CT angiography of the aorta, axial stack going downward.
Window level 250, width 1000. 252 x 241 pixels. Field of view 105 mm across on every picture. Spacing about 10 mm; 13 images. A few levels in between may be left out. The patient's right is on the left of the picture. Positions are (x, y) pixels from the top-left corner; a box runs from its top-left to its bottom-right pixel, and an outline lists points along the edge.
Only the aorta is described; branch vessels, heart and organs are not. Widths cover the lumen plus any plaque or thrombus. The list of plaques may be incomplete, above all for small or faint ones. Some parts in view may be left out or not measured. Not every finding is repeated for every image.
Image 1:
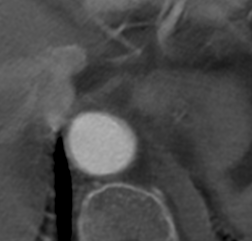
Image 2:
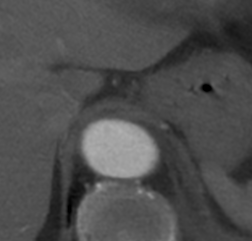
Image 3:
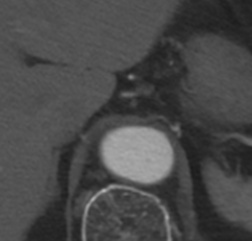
Image 2. Aorta outline (99, 121) (121, 121) (141, 129) (161, 156) (159, 165) (148, 175) (120, 177) (102, 174) (89, 162) (82, 149) (84, 134): single lumen, without aneurysm or stenosis, about 23 mm wide, cut at a slant. Non-calcified wall material: (157, 161), on the left side.
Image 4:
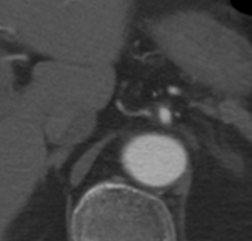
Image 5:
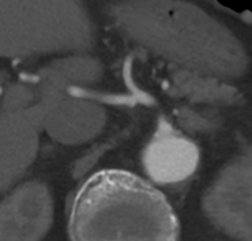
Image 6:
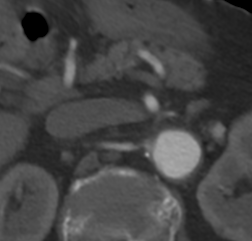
Image 4. Abdominal aorta outline (142, 136) (165, 137) (183, 150) (183, 170) (170, 182) (162, 185) (145, 183) (126, 165) (126, 149): single lumen, without aneurysm or stenosis, about 21 mm wide, cut at a slant.
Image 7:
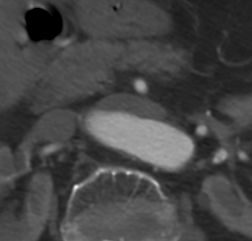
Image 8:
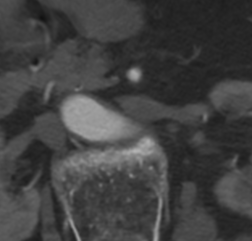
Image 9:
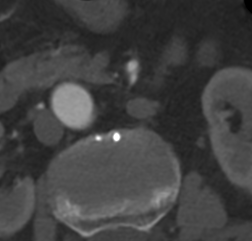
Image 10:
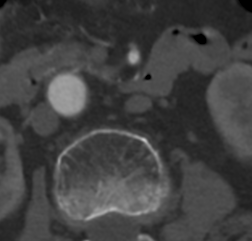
Image 9. Abdominal aorta outline (63, 86) (78, 87) (88, 96) (89, 117) (84, 124) (68, 125) (55, 112) (53, 98) (55, 92): no aneurysm, dissection or stenosis, short axis about 15 mm (oblique cut).
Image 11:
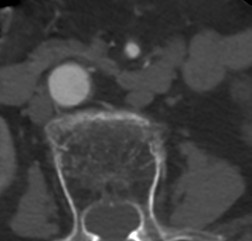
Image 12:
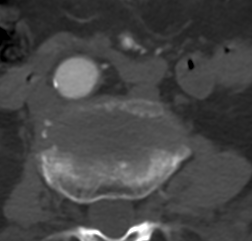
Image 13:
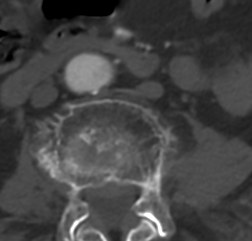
Image 11. Abdominal aorta outline (64, 66) (76, 66) (93, 78) (94, 90) (89, 96) (73, 104) (61, 103) (53, 96) (50, 91) (50, 76) (57, 68): no aneurysm, dissection or stenosis, 19 x 16 mm. Non-calcified wall material: (90, 81), along the left wall.
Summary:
No aneurysm, dissection or stenosis on these images. Atherosclerosis, with calcified plaque and non-calcified plaque or thrombus.